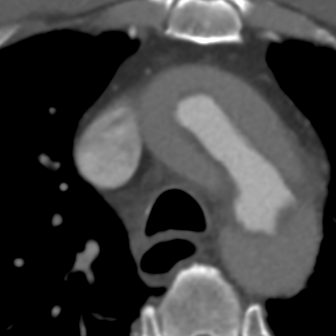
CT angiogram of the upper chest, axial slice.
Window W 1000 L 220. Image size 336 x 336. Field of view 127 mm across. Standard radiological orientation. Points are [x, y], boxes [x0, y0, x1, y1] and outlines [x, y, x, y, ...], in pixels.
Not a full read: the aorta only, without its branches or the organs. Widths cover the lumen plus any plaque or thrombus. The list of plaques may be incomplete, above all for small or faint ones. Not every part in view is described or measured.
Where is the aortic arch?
Outline [181, 68, 215, 69, 242, 82, 292, 134, 313, 188, 316, 229, 313, 259, 295, 289, 265, 295, 244, 286, 231, 272, 222, 250, 229, 197, 176, 171, 137, 132, 133, 107, 164, 73].
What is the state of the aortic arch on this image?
Dissection, with two lumens.
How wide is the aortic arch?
Seen along its length, about 41 mm in width.
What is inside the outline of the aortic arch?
True lumen: outline [189, 85, 197, 92, 217, 92, 265, 155, 282, 166, 285, 185, 298, 203, 279, 213, 277, 232, 303, 210, 290, 238, 277, 245, 243, 240, 268, 236, 239, 230, 231, 212, 235, 188, 223, 163, 171, 121, 171, 98, 191, 94], near 380 HU. False lumen: [285, 265], near 140 HU. Non-calcified wall material: outline [288, 207, 296, 210, 295, 215, 279, 230, 280, 213], about 90 HU.